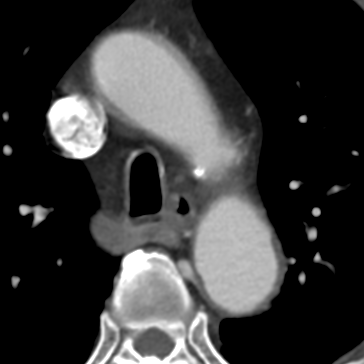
Transverse CT angiography image through the chest.
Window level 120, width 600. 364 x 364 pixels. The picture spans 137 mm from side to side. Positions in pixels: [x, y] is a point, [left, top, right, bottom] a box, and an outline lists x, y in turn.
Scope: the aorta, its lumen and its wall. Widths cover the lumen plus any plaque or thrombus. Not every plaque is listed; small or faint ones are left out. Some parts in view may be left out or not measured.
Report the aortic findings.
Ascending aorta outline [122, 33, 139, 35, 163, 47, 185, 71, 212, 114, 217, 137, 231, 149, 231, 158, 225, 164, 206, 174, 197, 174, 193, 170, 193, 156, 187, 150, 143, 126, 101, 89, 94, 70, 95, 53, 108, 39]: not aneurysmal, dissected or narrowed, seen along its length, about 27 mm in width. Lumen: about 250 HU. Wall calcification: [198, 172].
Descending thoracic aorta outline [223, 199, 238, 200, 254, 213, 269, 231, 269, 246, 276, 261, 276, 273, 270, 290, 244, 311, 232, 311, 216, 302, 197, 269, 195, 248, 198, 228, 209, 211]: not aneurysmal, dissected or narrowed, short axis about 29 mm (oblique cut). Lumen: near 260 HU.